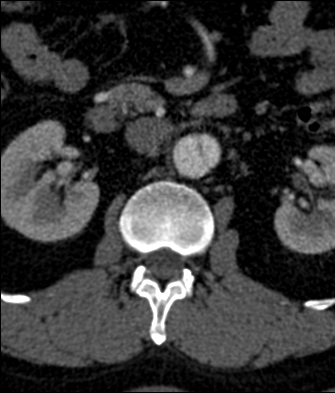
Transverse CT angiography image through the abdomen.
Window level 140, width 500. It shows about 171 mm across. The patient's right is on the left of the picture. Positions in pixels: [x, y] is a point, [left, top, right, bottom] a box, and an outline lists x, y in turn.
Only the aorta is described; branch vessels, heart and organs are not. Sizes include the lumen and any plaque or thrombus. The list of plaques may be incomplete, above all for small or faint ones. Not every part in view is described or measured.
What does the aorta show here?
Abdominal aorta [174, 136, 218, 176]: dissection, with two lumens, measuring 24 by 20 mm. True lumen: outline [201, 136, 213, 139, 218, 148, 218, 159, 213, 165, 208, 166, 207, 164, 202, 143, 199, 141], along the left wall, near 220 HU. False lumen: outline [185, 138, 197, 138, 198, 140, 196, 146, 198, 155, 205, 158, 207, 165, 206, 171, 201, 176, 191, 176, 181, 172, 174, 160, 174, 150, 178, 143], on the right posterior side, about 210 HU.